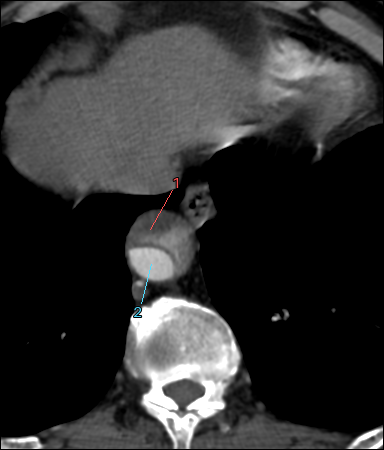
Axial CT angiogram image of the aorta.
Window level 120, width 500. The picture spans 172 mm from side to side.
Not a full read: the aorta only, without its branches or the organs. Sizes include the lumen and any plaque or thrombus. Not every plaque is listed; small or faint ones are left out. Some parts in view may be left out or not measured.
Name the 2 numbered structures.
1. Non-calcified plaque or thrombus in the aorta.
2. True lumen of the aorta.
Dissection of the aorta.